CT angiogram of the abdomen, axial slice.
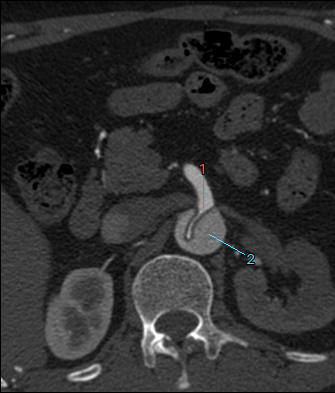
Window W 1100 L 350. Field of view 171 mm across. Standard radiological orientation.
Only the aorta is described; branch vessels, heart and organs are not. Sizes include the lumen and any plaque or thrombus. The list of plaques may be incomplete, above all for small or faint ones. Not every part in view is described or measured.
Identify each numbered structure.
1. True lumen of the abdominal aorta.
2. False lumen of the abdominal aorta.
Dissection of the abdominal aorta.